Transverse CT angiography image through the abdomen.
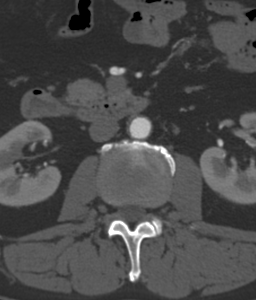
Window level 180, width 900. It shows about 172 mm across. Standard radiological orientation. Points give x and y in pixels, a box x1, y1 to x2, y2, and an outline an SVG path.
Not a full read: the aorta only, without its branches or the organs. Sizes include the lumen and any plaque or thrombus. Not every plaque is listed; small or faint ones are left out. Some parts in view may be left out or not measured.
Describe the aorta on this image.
[{"segment": "abdominal aorta", "location": "x1=130 y1=117 x2=150 y2=138", "finding": "no aneurysm, dissection or stenosis", "size": "about 15 mm across"}]